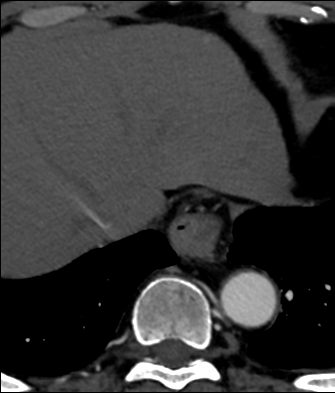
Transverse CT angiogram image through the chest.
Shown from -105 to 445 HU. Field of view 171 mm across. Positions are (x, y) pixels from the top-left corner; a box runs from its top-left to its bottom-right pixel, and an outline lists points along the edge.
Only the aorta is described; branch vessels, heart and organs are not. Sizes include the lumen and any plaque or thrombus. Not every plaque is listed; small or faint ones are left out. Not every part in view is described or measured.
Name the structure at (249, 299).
Patent lumen of the descending thoracic aorta.
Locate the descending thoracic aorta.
(221, 272)-(278, 325).
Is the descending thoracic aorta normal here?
Single lumen, without aneurysm or stenosis.
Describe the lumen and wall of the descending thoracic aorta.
Patent lumen: near 260 HU.
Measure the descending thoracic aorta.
30 x 27 mm.